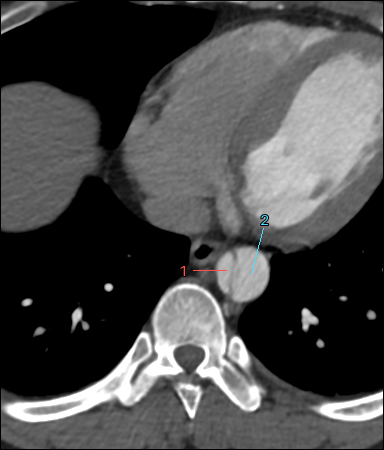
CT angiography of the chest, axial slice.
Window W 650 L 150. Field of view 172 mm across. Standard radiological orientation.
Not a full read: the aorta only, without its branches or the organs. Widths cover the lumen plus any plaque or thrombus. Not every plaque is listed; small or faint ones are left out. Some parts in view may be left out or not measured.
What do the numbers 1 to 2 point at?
1. True lumen of the descending thoracic aorta.
2. False lumen of the descending thoracic aorta.
Dissection of the descending thoracic aorta.